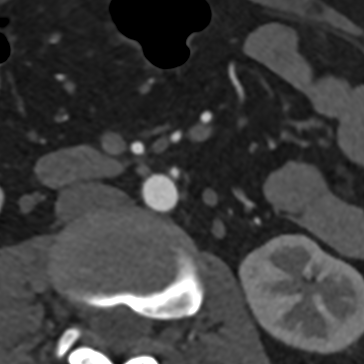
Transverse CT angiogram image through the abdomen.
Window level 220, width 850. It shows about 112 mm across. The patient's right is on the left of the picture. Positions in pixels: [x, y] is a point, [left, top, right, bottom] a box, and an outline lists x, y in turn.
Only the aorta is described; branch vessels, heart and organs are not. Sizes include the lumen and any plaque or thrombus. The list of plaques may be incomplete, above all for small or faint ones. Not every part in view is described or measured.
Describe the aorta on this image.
[{"segment": "abdominal aorta", "location": "outline [153, 176, 166, 178, 175, 189, 175, 201, 168, 208, 155, 208, 146, 201, 146, 183]", "finding": "single lumen, without aneurysm or stenosis", "size": "measuring 11 by 9 mm"}]